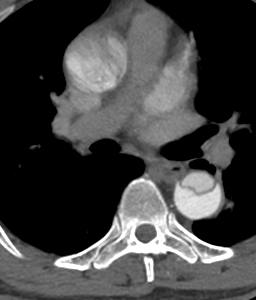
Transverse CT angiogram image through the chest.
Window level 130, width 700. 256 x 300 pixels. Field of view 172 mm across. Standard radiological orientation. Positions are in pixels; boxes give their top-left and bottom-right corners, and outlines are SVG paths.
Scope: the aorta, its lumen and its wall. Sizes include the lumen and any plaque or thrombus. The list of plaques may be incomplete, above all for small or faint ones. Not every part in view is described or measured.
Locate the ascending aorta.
x1=64 y1=24 x2=129 y2=94.
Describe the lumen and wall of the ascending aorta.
True lumen: outline M108 37L116 39L126 50V68L121 77L114 71L109 60V58L113 56L108 52Z, on the left side, about 210 HU. False lumen: outline M89 39L93 42L95 41L101 49L104 50L106 53L105 56L108 58L118 80L115 86L97 94L89 92L74 82L66 64V54L71 51L73 47L76 48L78 43L83 44L86 42L85 45L88 46Z, along the right posterior wall, about 250 HU. Non-calcified plaque or thrombus: outline M65 64L72 78L71 80L84 89L85 92L76 89L68 81L64 71Z, on the right posterior side; outline M93 24H103L113 28L124 42L122 44L108 35L106 45L102 49L96 40L85 38L82 43L73 45L69 51L72 38L81 29Z, on the anterior side.
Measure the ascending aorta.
About 46 mm across.
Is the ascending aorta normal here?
Dissected, with a true and a false lumen.
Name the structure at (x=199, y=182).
True lumen of the descending thoracic aorta.
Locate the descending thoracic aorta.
x1=174 y1=171 x2=223 y2=218.
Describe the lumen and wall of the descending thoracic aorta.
True lumen: outline M192 172L206 173L213 179L212 188L207 192L198 193L184 186L181 181Z, along the anterior wall. False lumen: outline M178 181L180 185L198 194H204L211 191L217 183L221 191V199L217 209L210 215L200 218H189L184 215L177 209L174 201V190Z, along the posterior wall, near 380 HU.
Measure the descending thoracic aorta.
34 x 32 mm.
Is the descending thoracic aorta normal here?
Dissected, with a true and a false lumen.
Stanford type A dissection, since it involves the ascending aorta.